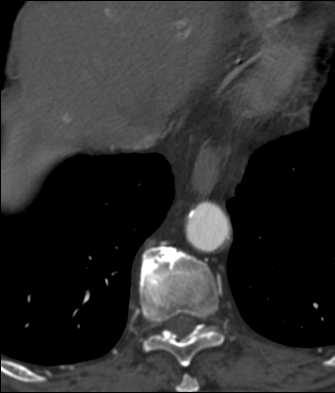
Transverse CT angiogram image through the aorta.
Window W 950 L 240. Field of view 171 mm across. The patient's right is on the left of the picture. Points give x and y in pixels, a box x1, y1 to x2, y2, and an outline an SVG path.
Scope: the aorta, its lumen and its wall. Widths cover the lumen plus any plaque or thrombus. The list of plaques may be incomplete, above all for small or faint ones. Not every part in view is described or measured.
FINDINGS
Aorta x1=183 y1=203 x2=231 y2=252: single lumen, without aneurysm or stenosis, 27 x 22 mm. Non-calcified plaque or thrombus: outline M228 234L231 235L228 243L222 249L214 252L213 250Z, on the left posterior side.
Summary:
No aneurysm, dissection or stenosis here. Atherosclerosis, with non-calcified plaque or thrombus.